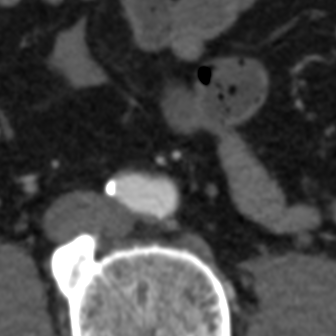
Transverse CT angiogram image through the abdomen.
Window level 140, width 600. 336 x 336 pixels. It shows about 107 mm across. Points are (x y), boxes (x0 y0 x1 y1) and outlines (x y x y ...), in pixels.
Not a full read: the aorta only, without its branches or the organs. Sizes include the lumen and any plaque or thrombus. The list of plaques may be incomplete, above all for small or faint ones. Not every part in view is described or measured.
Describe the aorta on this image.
Abdominal aorta: outline (131 173 152 180 167 180 175 188 175 208 165 216 155 216 132 212 112 198 107 193 107 182 116 175)
- finding: not aneurysmal, dissected or narrowed
- size: short axis about 11 mm, close to where it divides
- calcified plaque: (110 188)